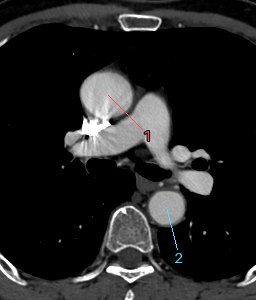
CT angiography of the chest, axial slice.
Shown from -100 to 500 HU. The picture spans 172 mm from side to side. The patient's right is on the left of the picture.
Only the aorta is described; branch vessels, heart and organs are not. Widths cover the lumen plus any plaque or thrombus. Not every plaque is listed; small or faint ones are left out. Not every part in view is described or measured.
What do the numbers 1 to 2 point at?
1. Contrast-filled lumen of the ascending aorta.
2. Contrast-filled lumen of the descending thoracic aorta.
No aneurysm, dissection or stenosis here.